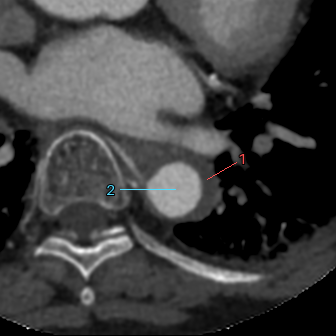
Transverse CT angiogram image through the chest.
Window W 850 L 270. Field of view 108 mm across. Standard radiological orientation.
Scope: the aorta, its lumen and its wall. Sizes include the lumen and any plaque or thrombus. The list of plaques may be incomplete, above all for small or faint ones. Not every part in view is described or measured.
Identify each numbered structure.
1. Non-calcified wall material in the descending aorta.
2. Lumen of the descending aorta.
No aneurysm, dissection or stenosis here. Atherosclerosis, with non-calcified plaque or thrombus.